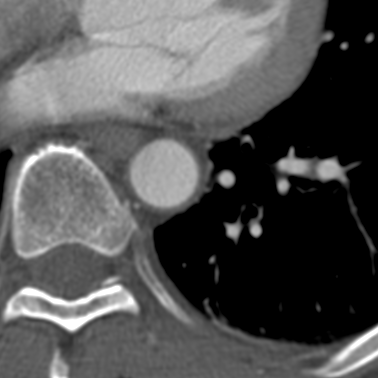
CT angiography of the chest, axial slice.
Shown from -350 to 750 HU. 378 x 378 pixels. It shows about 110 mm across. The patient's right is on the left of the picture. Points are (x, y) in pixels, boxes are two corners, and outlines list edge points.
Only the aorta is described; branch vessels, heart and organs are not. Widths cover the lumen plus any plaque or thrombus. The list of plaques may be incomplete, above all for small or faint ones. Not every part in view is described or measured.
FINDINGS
Descending aorta (131, 142)-(194, 205): single lumen, without aneurysm or stenosis, measuring 19 by 19 mm.
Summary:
No aneurysm, dissection or stenosis here.